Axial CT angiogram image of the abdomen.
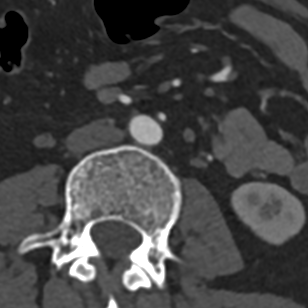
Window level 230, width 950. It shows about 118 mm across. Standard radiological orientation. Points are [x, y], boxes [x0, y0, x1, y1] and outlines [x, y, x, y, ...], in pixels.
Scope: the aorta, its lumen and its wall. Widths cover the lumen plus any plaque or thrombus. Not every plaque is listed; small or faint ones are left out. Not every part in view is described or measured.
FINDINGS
Abdominal aorta [131, 117, 160, 142]: single lumen, without aneurysm or stenosis, about 10 mm wide, cut at a slant. Contrast-filled lumen: near 390 HU.
Summary:
No aneurysm, dissection or stenosis here.